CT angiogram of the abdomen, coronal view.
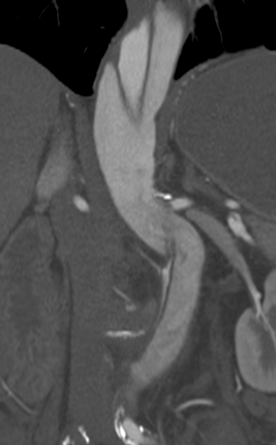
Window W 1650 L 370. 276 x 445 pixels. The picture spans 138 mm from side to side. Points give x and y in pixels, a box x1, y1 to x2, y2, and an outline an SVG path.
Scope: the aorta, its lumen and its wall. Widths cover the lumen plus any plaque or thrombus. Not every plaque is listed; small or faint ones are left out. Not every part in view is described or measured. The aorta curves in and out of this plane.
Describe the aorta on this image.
Aorta from the descending thoracic part to the abdominal part outline M157 4L174 11L183 30L154 116L153 187L186 199L173 213L197 232L204 259L177 355L148 383H135L130 368L159 324L161 270L171 257L147 245L118 212L96 158L93 119L104 66L118 59L124 35Z: dissection, with two lumens, greatest width here about 33 mm. True lumen: outline M145 18L150 27L149 49L145 79L138 99L139 114L136 115L129 107L120 83L117 65L122 38Z. False lumen: (x=139, y=206), about 460 HU. Calcified plaque: (x=167, y=196).